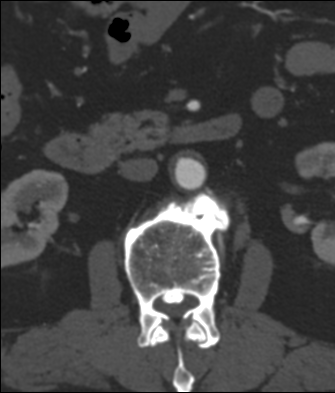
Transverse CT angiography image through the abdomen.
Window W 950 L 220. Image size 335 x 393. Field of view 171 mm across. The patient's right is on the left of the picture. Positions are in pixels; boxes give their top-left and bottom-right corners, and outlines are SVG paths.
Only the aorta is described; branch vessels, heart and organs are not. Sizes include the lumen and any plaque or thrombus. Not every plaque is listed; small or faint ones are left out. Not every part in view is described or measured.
Findings:
Abdominal aorta x1=170 y1=152 x2=205 y2=189: single lumen, without aneurysm or stenosis, measuring 20 by 18 mm. Contrast-filled lumen: (x=190, y=174), about 360 HU. Non-calcified wall material: outline M182 152H193L202 161L180 155L175 162V167L171 170L170 164L174 157L179 156Z, on the anterior side.
IMPRESSION
No aneurysm, dissection or stenosis here. Atherosclerosis, with non-calcified plaque or thrombus.